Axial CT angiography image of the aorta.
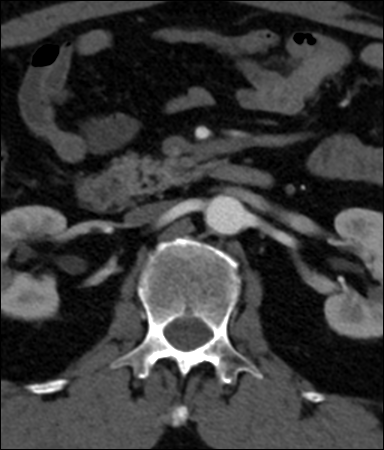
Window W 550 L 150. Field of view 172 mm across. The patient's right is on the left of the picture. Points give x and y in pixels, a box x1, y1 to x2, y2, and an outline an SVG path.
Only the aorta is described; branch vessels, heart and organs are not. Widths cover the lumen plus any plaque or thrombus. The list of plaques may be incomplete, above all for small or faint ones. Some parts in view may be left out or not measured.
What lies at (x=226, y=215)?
Lumen of the aorta.
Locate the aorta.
x1=207 y1=197 x2=245 y2=233.
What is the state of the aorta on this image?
Single lumen, without aneurysm or stenosis.
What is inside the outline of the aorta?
Lumen: about 270 HU.
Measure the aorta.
Measuring 18 by 16 mm.